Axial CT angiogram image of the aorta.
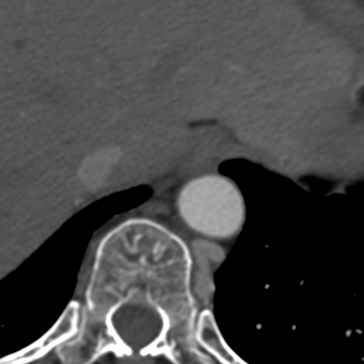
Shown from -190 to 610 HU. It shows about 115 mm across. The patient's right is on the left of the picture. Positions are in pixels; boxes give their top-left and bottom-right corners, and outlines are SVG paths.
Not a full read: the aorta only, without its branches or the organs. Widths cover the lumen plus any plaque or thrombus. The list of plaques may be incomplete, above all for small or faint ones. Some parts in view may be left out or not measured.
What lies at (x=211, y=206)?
Lumen of the aorta.
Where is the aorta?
Outline M201 179H223L236 192L240 220L229 233L197 229L181 213L183 190Z.
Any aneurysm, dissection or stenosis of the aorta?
Not aneurysmal, dissected or narrowed.
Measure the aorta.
Measuring 20 by 17 mm.
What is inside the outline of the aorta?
Lumen: about 320 HU.